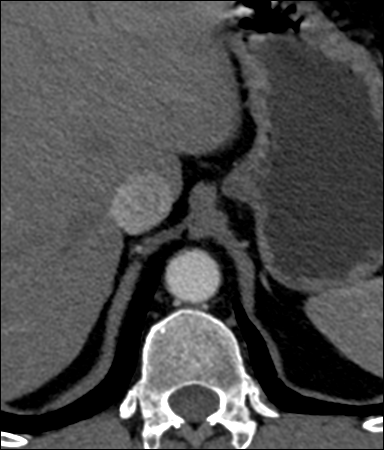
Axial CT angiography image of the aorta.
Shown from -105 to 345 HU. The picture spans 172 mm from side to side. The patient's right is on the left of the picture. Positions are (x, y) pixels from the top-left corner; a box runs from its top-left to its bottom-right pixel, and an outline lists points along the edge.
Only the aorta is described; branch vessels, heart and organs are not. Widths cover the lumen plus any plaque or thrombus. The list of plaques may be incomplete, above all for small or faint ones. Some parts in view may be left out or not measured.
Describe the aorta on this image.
Aorta (168, 254)-(216, 299): not aneurysmal, dissected or narrowed, 22 x 20 mm. Contrast-filled lumen: near 190 HU.